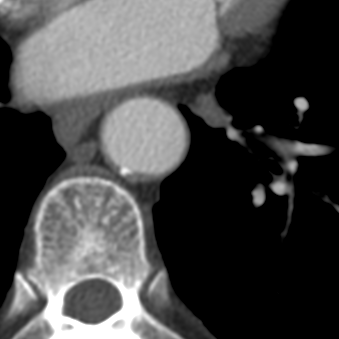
Axial CT angiogram image of the chest.
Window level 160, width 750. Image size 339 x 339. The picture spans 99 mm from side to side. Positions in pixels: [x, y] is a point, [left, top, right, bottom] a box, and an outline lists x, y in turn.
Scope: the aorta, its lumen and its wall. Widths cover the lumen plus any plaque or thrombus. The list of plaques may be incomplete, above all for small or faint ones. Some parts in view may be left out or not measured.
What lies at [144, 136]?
Patent lumen of the descending aorta.
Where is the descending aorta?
Outline [133, 96, 152, 96, 168, 103, 185, 129, 185, 147, 178, 163, 152, 180, 122, 178, 107, 163, 100, 147, 100, 129, 107, 113].
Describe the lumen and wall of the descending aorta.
Patent lumen: near 300 HU. Non-calcified wall material: [141, 176], on the posterior side. Wall calcification: [124, 170], along the right posterior wall.
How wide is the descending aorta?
Diameter about 25 mm.
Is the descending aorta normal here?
Not aneurysmal, dissected or narrowed.